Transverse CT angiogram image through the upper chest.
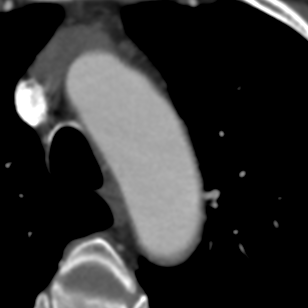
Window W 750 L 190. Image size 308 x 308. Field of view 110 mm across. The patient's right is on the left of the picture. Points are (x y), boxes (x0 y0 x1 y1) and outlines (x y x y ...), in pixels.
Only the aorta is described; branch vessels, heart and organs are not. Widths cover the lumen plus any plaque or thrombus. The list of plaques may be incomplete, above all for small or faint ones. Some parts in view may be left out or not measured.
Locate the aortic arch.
Outline (88 52 106 52 142 75 180 124 198 181 198 223 191 241 176 255 155 255 139 241 121 185 67 91 70 66).
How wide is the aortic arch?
Seen along its length, about 29 mm in width.
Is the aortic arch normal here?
Single lumen, without aneurysm or stenosis.
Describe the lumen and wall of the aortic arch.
Patent lumen: about 310 HU.